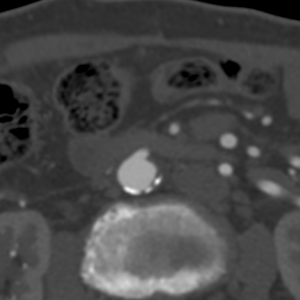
CT angiogram of the abdomen, axial slice.
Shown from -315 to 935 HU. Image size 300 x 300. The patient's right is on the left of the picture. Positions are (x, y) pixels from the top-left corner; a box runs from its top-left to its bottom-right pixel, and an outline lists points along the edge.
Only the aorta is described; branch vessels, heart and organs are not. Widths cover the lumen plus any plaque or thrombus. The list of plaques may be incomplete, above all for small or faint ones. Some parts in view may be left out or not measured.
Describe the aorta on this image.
Abdominal aorta (117, 148)-(160, 193): no aneurysm, dissection or stenosis. Wall calcification: (131, 190), along the posterior wall; (157, 181), along the left posterior wall.